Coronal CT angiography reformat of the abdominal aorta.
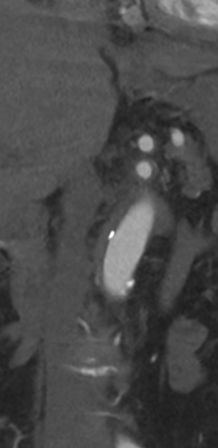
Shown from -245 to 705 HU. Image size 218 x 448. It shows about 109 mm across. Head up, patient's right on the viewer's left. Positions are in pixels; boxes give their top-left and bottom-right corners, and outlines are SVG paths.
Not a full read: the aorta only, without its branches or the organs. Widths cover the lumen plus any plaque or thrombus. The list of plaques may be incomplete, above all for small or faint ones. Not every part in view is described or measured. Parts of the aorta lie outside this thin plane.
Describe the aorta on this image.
Abdominal aorta outline M122 182H135L134 187H149L140 193L153 196L150 198L155 202L144 247L131 272L135 281L127 293L118 295L106 288L96 251L106 222L123 204L121 198L131 193L126 191L127 183Z: no aneurysm, dissection or stenosis, greatest width here about 21 mm. Patent lumen: outline M141 201H147L152 207V222L131 276L125 278L126 285L120 290L122 294L118 295L112 293L104 281L103 266L107 247L110 240L118 233L122 220Z, near 360 HU. Non-calcified wall material: outline M128 182H133L134 187H148L140 193L154 202L141 200L117 227H113L100 263L96 259L98 241L106 222L123 204L121 198L131 193L127 190Z, about 50 HU. Calcified plaque: (x=111, y=234); (x=130, y=283).